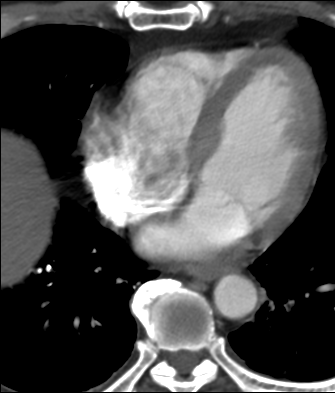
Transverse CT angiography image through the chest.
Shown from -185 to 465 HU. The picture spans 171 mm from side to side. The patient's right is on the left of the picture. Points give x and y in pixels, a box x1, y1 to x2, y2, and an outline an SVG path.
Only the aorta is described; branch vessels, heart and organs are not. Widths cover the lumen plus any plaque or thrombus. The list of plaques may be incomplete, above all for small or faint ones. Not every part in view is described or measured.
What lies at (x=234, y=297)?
Lumen of the descending aorta.
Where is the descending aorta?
x1=216 y1=276 x2=254 y2=316.
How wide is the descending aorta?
About 20 mm across.
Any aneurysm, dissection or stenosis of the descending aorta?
No aneurysm, dissection or stenosis.
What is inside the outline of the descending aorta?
Lumen: near 260 HU.